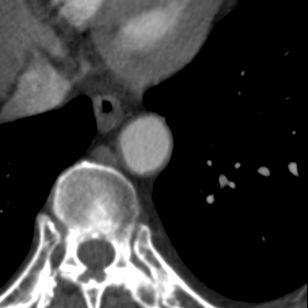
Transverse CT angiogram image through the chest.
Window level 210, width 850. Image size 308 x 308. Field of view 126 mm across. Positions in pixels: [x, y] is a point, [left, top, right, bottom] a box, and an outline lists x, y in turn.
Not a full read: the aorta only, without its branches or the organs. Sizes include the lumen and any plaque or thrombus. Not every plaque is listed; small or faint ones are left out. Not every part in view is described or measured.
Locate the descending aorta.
[119, 118, 168, 175].
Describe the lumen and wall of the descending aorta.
Patent lumen: about 310 HU.
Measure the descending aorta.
Measuring 24 by 20 mm.
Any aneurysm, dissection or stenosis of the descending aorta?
Single lumen, without aneurysm or stenosis.